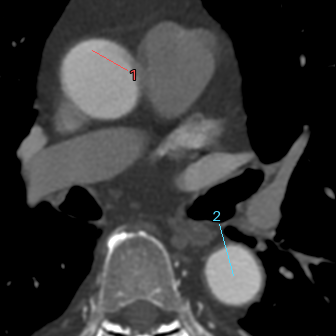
Axial CT angiogram image of the chest.
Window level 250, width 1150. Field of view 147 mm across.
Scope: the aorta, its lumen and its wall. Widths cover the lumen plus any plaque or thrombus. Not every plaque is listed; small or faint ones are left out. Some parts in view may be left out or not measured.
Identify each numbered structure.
1. Contrast-filled lumen of the proximal ascending aorta.
2. Contrast-filled lumen of the descending thoracic aorta.
No aneurysm, dissection or stenosis here.